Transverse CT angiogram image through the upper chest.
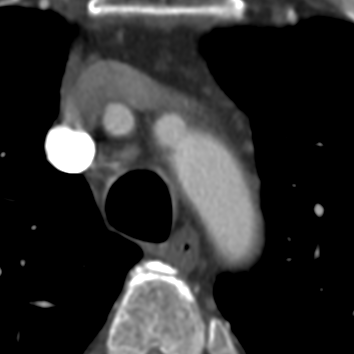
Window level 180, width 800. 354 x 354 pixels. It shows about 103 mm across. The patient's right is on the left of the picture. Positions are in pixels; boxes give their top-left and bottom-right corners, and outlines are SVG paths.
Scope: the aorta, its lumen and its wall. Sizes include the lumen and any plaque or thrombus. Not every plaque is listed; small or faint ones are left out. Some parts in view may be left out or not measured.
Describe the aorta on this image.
Aortic arch: outline M168 120H179L188 129L217 139L240 169L253 208V239L242 257H227L218 248L197 208L181 188L169 150L160 141V128Z
- finding: single lumen, without aneurysm or stenosis
- size: cut off-center by this plane